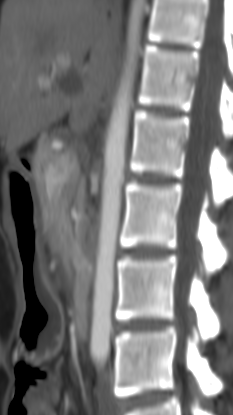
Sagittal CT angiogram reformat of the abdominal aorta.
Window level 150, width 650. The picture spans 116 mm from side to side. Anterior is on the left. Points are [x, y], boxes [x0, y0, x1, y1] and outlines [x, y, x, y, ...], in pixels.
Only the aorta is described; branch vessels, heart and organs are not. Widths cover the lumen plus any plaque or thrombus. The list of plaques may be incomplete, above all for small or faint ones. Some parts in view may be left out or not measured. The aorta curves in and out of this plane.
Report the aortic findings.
Abdominal aorta outline [120, 98, 126, 98, 126, 116, 122, 142, 122, 168, 118, 185, 117, 227, 113, 247, 110, 330, 107, 351, 101, 360, 98, 360, 92, 351, 92, 329, 103, 222, 104, 184, 107, 174, 107, 143]: not aneurysmal, dissected or narrowed, only partly in this plane.